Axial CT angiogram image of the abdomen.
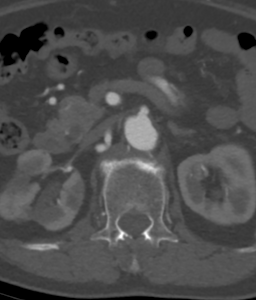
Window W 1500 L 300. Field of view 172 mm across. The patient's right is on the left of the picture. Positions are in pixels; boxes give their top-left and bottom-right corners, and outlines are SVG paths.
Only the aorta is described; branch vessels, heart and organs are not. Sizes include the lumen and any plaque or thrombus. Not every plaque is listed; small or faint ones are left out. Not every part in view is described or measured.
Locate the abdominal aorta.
x1=124 y1=113 x2=157 y2=150.
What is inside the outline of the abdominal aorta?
Lumen: about 550 HU.
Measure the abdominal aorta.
About 21 mm wide, cut at a slant.
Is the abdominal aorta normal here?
Not aneurysmal, dissected or narrowed.